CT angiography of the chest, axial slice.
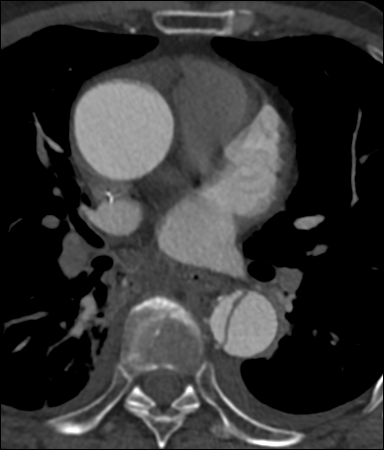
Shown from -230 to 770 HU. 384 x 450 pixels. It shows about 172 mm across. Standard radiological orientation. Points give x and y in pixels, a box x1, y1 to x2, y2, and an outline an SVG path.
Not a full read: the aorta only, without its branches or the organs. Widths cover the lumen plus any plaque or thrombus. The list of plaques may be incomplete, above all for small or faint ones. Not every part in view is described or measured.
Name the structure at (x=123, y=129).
Contrast-filled lumen of the ascending aorta.
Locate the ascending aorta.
Outline M112 80L138 81L151 86L164 99L173 119V134L162 160L146 173L131 179L112 180L99 174L83 157L75 137V110L78 102L92 87Z.
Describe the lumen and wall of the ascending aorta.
Contrast-filled lumen: about 390 HU.
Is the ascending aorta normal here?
Dilated; no dissection or stenosis.
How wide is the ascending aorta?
Diameter about 45 mm.
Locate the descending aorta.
Outline M236 291H255L275 309L276 331L272 341L262 351L251 356L228 353L215 338L209 325L213 302L219 296H228Z.
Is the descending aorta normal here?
Dissection, with two lumens.
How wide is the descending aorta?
Diameter about 30 mm.
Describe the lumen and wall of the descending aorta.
True lumen: outline M236 291H240V295L231 305L224 335L222 340L218 341L213 335L209 319L224 296Z, on the right side. False lumen: (x=253, y=326), along the left posterior wall, near 370 HU.
The ascending aorta is spared here and on the rest of the scan: Stanford type B.